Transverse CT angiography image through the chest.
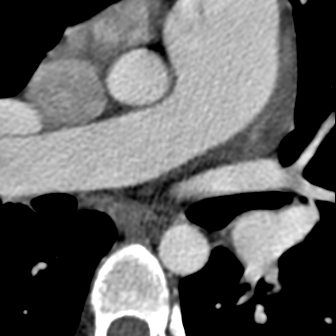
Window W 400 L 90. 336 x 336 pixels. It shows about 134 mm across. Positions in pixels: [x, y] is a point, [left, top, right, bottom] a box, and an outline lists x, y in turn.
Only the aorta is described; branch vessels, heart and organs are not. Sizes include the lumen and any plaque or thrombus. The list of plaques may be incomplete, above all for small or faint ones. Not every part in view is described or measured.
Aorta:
Ascending aorta outline [132, 51, 144, 51, 166, 72, 166, 88, 157, 99, 150, 102, 127, 102, 117, 99, 110, 92, 108, 76, 113, 66]: normal, 24 x 21 mm.
Descending aorta outline [176, 225, 191, 227, 208, 246, 203, 264, 189, 273, 172, 271, 160, 258, 163, 236]: unremarkable, 20 x 18 mm.
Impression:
Normal aorta here.